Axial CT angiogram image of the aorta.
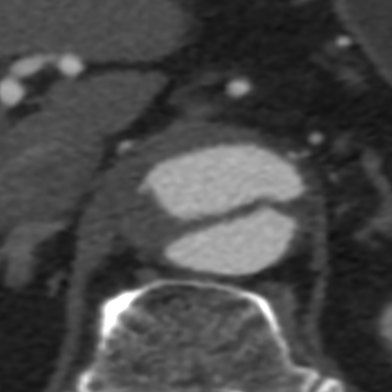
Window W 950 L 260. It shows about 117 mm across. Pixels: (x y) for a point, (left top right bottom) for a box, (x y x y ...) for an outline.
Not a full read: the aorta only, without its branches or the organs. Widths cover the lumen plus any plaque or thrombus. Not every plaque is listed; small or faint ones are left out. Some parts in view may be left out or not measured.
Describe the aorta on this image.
Aorta (119 127 305 273): dissection, 56 x 44 mm. True lumen: outline (261 209 286 215 296 227 282 254 252 273 196 271 166 256 168 245 187 233 245 218), along the left posterior wall. False lumen: outline (217 145 252 145 284 159 300 178 302 191 286 201 259 196 225 212 183 219 171 214 143 185 158 163), on the left anterior side, about 400 HU. Non-calcified plaque or thrombus: (149 223), on the right side, near 60 HU.